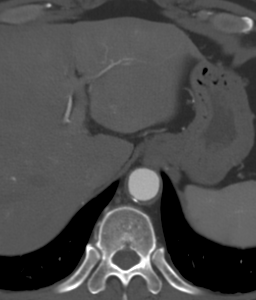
CT angiogram of the aorta, axial slice.
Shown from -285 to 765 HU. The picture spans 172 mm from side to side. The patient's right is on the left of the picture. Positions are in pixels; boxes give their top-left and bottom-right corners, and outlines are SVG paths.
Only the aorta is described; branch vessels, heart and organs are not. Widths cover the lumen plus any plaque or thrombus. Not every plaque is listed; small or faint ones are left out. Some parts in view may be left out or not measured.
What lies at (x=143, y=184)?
Patent lumen of the aorta.
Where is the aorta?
Outline M139 168H146L154 171L159 178V184L158 190L153 197L146 200L134 201L129 192L128 180L130 174Z.
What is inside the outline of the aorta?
Patent lumen: near 420 HU.
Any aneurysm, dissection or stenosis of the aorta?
Not aneurysmal, dissected or narrowed.
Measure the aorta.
About 22 mm across.